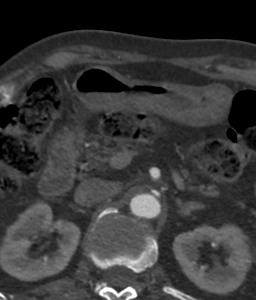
Transverse CT angiogram image through the abdomen.
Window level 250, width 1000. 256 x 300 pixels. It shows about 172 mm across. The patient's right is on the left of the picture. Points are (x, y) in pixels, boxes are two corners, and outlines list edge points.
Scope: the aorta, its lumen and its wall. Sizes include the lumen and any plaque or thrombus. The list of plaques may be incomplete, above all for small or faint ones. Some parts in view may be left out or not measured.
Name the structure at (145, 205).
Contrast-filled lumen of the abdominal aorta.
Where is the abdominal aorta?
(130, 192)-(160, 217).
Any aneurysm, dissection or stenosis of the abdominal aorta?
No aneurysm, dissection or stenosis.
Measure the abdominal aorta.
Measuring 21 by 17 mm.
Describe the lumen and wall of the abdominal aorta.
Contrast-filled lumen: near 460 HU.